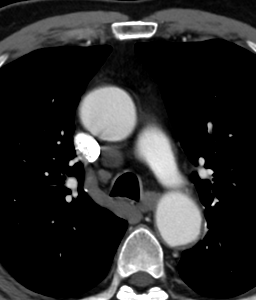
Axial CT angiography image of the chest.
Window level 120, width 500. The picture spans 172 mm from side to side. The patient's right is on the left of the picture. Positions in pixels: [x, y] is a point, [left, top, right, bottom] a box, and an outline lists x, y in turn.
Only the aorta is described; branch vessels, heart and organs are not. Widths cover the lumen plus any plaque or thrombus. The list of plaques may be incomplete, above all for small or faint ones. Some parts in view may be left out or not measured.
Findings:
Ascending aorta outline [103, 87, 116, 87, 124, 91, 131, 99, 134, 106, 135, 123, 131, 131, 119, 140, 102, 139, 88, 130, 83, 123, 80, 112, 80, 106, 83, 99, 90, 92]: slightly wide (borderline), with no dissection or stenosis, 39 x 36 mm.
Descending thoracic aorta outline [171, 191, 181, 191, 184, 193, 194, 202, 200, 212, 199, 235, 196, 240, 188, 246, 171, 246, 161, 240, 155, 232, 154, 222, 157, 204, 164, 194]: mild dilatation, short axis about 32 mm (oblique cut).
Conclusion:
Borderline calibre of the ascending aorta. Mild dilatation of the descending thoracic aorta.